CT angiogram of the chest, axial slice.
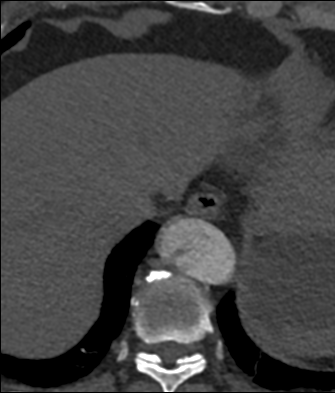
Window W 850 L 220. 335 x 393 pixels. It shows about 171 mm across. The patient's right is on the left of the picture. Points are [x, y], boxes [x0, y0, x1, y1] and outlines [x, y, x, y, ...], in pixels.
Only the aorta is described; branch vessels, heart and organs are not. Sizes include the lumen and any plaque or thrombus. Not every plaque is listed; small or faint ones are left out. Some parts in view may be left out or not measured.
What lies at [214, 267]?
False lumen of the descending thoracic aorta.
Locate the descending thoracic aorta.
[161, 219, 235, 283].
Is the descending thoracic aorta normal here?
Dissection.
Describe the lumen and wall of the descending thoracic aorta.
True lumen: outline [187, 234, 195, 234, 204, 240, 202, 244, 196, 246, 198, 248, 194, 254, 196, 257, 190, 258, 189, 262, 184, 265, 185, 267, 180, 268, 174, 258, 191, 249, 184, 250, 177, 247, 181, 238], on the right side, near 230 HU. False lumen: [214, 267], near 280 HU.
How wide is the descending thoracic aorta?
Short axis about 28 mm (oblique cut).